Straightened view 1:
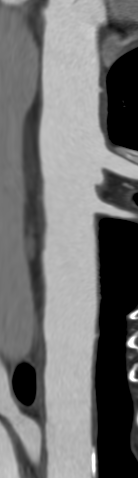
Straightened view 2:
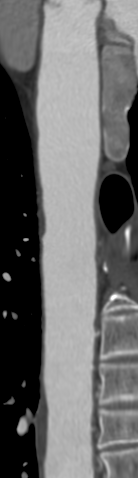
Straightened (curved planar) CT angiogram reformats of the aorta in two planes at right angles.
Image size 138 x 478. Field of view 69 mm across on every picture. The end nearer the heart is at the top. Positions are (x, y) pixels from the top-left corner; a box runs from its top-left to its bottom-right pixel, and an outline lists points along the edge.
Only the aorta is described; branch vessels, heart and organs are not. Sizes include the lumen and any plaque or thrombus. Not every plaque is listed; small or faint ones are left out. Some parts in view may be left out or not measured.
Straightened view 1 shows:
Aorta from the ascending part to the descending thoracic part outline (49, 0) (90, 0) (105, 18) (96, 30) (97, 114) (104, 145) (114, 157) (94, 186) (99, 207) (92, 219) (97, 307) (90, 364) (91, 477) (47, 477) (42, 257) (48, 224) (39, 134) (43, 12): single lumen, without aneurysm or stenosis, greatest width here about 33 mm.
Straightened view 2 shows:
Aorta from the ascending part to the descending thoracic part outline (48, 0) (100, 1) (99, 12) (95, 18) (100, 134) (92, 207) (96, 268) (90, 417) (93, 477) (45, 477) (49, 409) (43, 379) (46, 316) (42, 239) (46, 230) (46, 218) (39, 170) (36, 109) (45, 19) (43, 6): not aneurysmal, dissected or narrowed, up to about 31 mm wide on this picture.
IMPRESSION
No aneurysm, dissection or stenosis here.